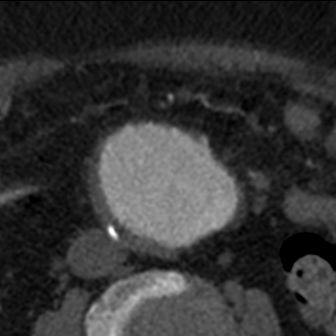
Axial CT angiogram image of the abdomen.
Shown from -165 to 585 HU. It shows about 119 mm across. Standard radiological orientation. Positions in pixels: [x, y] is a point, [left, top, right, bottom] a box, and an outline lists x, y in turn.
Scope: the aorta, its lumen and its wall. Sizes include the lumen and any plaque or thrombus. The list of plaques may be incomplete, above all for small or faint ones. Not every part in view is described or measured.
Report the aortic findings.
[{"segment": "abdominal aorta", "location": "outline [139, 120, 164, 121, 186, 131, 226, 164, 245, 196, 243, 217, 233, 227, 221, 229, 171, 253, 134, 250, 105, 230, 88, 200, 88, 166, 94, 150, 105, 137, 119, 127]", "finding": "aneurysmal dilatation", "size": "short axis about 45 mm (oblique cut)", "non-calcified plaque or thrombus": "outline [97, 147, 101, 148, 98, 186, 112, 217, 139, 237, 153, 239, 167, 247, 167, 253, 134, 250, 116, 238, 117, 231, 108, 221, 102, 225, 94, 215, 88, 200, 88, 166], along the right posterior wall; outline [239, 192, 245, 196, 243, 217, 233, 227, 226, 228, 225, 224, 236, 210], on the left side", "wall calcification": "[111, 231], along the right posterior wall"}]